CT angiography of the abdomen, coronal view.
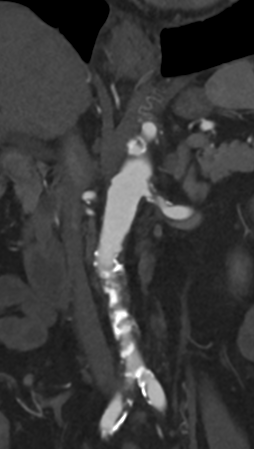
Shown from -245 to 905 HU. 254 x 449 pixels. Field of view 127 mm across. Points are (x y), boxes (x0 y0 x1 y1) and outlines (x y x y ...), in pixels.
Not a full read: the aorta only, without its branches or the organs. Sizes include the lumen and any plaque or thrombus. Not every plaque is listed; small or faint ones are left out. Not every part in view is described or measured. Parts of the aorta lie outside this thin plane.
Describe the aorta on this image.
Abdominal aorta outline (144 121 156 126 156 141 148 142 145 153 154 191 136 205 121 244 123 276 114 279 126 281 120 289 128 299 119 304 138 328 131 339 155 381 130 385 121 375 121 340 93 254 110 181 129 159 125 148): not aneurysmal, dissected or narrowed, greatest width here about 17 mm. Patent lumen: (126 193), about 530 HU. Calcified plaque: (97 253); (117 268); (117 331); (130 349); (131 146); (138 374).